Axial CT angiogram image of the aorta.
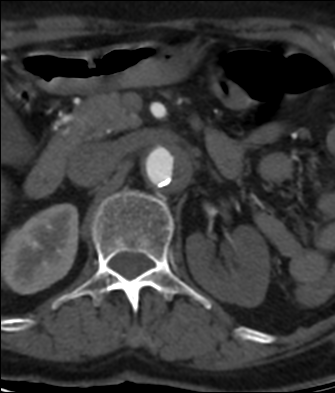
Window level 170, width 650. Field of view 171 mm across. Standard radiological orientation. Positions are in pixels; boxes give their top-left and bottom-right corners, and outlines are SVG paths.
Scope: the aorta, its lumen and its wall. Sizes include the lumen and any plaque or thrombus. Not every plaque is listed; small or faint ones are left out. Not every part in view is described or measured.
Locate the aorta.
Outline M156 144L170 145L188 159L190 175L188 181L181 188L175 190L156 188L143 175L140 166L141 157L149 147Z.
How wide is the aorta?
Measuring 27 by 23 mm.
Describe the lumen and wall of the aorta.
True lumen: outline M157 148H164L169 153L172 157V167L171 174L169 176L162 175L160 177L162 180L156 184L148 174L147 162L149 155Z, on the right side, about 340 HU. False lumen: outline M156 144L158 147L147 157L146 169L150 177L147 179L141 171L140 160L143 153Z, on the right side; outline M164 144L178 149L188 159L190 165L188 181L181 188L175 190L164 189V186L174 180L171 176L173 157L163 147Z, along the left wall.
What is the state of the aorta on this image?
Dissected, with a true and a false lumen.